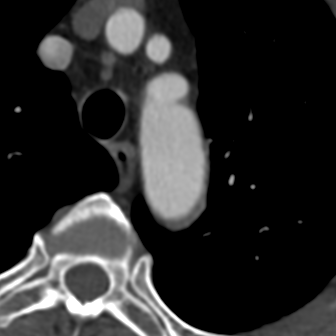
CT angiography of the upper chest, axial slice.
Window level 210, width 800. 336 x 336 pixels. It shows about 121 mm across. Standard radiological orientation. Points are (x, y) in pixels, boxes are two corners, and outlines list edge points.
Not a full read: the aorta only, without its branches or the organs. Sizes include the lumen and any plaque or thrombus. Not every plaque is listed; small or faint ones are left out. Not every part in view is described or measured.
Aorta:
Aortic arch (141, 80)-(203, 218): not aneurysmal, dissected or narrowed, seen along its length, about 22 mm in width.
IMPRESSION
No aneurysm, dissection or stenosis here.